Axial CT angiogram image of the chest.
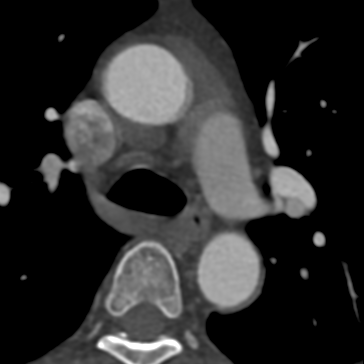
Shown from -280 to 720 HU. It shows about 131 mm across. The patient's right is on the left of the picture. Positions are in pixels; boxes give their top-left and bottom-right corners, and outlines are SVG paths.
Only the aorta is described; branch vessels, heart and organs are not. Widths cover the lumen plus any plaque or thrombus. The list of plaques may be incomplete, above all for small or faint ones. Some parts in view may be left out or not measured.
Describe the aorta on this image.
Ascending aorta x1=106 y1=45 x2=188 y2=123: not aneurysmal, dissected or narrowed, measuring 31 by 28 mm. Patent lumen: about 380 HU.
Descending aorta x1=199 y1=232 x2=259 y2=306: no aneurysm, dissection or stenosis, about 22 mm wide, cut at a slant. Patent lumen: near 360 HU.